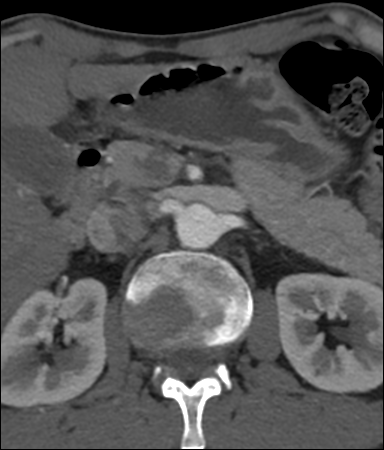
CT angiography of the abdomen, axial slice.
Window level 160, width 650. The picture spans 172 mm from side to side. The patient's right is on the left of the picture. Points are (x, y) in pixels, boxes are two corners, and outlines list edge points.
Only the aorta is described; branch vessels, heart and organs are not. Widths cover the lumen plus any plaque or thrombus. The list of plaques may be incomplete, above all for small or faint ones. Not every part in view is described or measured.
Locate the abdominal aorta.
(176, 204)-(224, 246).
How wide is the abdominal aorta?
Measuring 22 by 19 mm.
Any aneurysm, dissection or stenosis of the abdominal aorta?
Normal.
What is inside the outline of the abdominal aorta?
Lumen: near 280 HU.